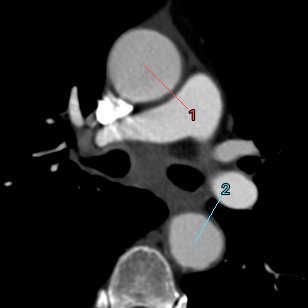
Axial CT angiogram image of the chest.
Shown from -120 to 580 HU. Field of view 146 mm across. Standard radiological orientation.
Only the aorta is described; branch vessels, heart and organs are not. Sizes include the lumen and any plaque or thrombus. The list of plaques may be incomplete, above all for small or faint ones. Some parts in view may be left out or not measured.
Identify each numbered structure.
1. Lumen of the ascending aorta.
2. Lumen of the descending aorta.
No aneurysm, dissection or stenosis here.